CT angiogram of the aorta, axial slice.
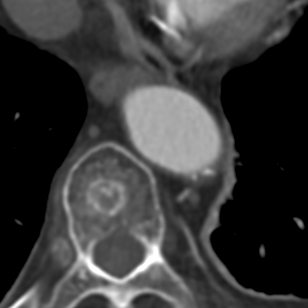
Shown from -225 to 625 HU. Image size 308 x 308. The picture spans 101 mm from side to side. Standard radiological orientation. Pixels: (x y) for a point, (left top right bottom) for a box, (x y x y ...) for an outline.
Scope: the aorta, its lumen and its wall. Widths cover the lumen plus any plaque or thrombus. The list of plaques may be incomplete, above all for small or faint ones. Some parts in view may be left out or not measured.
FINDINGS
Aorta outline (152 87 189 95 212 120 220 154 220 170 212 180 191 182 184 174 148 157 136 145 125 114 125 102 136 91): no aneurysm, dissection or stenosis, about 24 mm wide, cut at a slant. Non-calcified plaque or thrombus: (216 163), on the left posterior side, near 90 HU.
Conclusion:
No aneurysm, dissection or stenosis here. Atherosclerosis, with non-calcified plaque or thrombus.